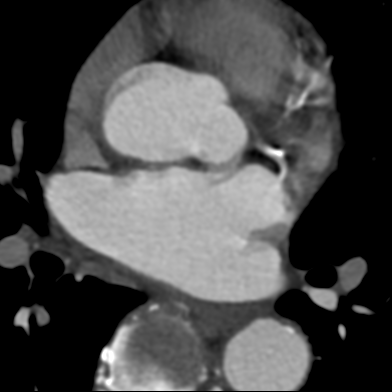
Transverse CT angiogram image through the chest.
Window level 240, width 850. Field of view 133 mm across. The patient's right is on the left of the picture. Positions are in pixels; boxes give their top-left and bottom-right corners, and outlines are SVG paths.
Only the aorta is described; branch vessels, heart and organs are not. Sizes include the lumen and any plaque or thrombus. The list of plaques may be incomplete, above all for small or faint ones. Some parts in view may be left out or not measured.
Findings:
Descending aorta outline M256 319L284 321L300 331L308 363L300 383L293 390H238L226 378V346Z: single lumen, without aneurysm or stenosis, partly outside the picture. Contrast-filled lumen: about 350 HU.
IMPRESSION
No aneurysm, dissection or stenosis here.